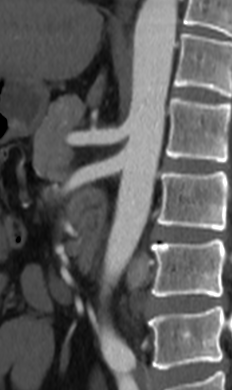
CT angiography of the abdomen, sagittal view.
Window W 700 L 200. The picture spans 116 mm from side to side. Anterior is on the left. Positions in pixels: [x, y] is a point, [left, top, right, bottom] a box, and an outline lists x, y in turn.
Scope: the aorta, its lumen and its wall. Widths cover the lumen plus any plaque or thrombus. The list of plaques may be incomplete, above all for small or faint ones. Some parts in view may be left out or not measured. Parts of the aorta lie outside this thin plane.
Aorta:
Aorta from the descending thoracic part to the abdominal part outline [147, 0, 175, 0, 174, 46, 164, 99, 160, 150, 141, 233, 116, 277, 106, 279, 106, 255, 123, 176, 117, 168, 118, 154, 129, 140, 122, 136, 122, 126, 131, 110, 135, 29]: normal, greatest width here about 20 mm.
Abdominal aorta [101, 330, 134, 371]: unremarkable, only partly in this plane.
Impression:
Normal aorta here.